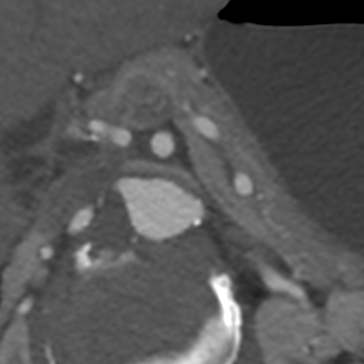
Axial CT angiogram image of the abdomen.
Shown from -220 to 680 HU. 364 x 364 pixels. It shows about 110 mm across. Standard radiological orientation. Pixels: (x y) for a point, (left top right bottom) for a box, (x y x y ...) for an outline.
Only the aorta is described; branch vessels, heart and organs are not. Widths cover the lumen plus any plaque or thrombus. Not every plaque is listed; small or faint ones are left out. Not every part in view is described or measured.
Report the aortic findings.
Abdominal aorta (129 182 197 237): no aneurysm, dissection or stenosis, about 16 mm wide, cut at a slant.